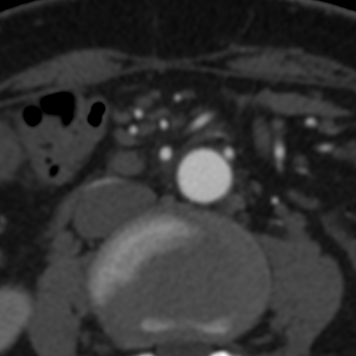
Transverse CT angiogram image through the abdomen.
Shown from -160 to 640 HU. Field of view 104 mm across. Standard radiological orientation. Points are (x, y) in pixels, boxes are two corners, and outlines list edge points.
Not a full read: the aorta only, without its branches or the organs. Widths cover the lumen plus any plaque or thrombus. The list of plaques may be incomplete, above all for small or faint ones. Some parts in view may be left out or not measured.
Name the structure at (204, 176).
Lumen of the abdominal aorta.
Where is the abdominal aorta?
(178, 151)-(230, 200).
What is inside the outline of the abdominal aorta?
Lumen: near 400 HU.
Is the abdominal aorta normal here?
Single lumen, without aneurysm or stenosis.
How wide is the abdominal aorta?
16 x 15 mm.